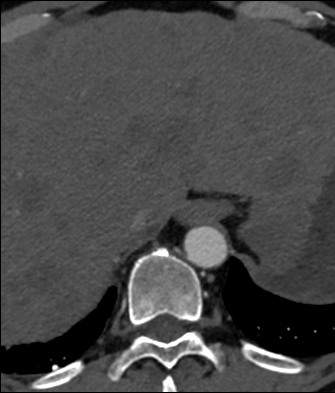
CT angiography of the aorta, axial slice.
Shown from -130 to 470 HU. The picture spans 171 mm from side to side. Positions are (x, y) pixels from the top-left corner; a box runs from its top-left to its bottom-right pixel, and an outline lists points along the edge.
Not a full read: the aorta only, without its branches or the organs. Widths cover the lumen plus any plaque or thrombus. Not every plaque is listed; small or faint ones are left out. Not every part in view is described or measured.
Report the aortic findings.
Aorta (186, 228)-(224, 265): single lumen, without aneurysm or stenosis, diameter about 20 mm.